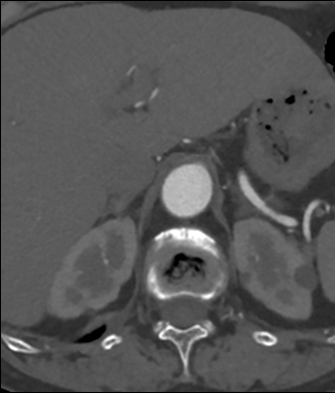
Transverse CT angiogram image through the aorta.
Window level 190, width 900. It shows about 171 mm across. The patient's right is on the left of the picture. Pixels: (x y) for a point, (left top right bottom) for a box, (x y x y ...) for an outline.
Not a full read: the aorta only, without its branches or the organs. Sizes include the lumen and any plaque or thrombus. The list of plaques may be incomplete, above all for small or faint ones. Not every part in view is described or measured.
Findings:
Aorta (164 166 210 214): not aneurysmal, dissected or narrowed, diameter about 25 mm. Patent lumen: near 390 HU.
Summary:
No aneurysm, dissection or stenosis here.